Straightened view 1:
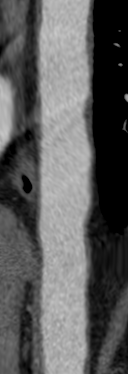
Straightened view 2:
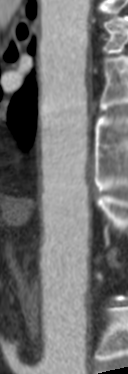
Straightened (curved planar) CT angiography reformats of the aorta in two planes at right angles.
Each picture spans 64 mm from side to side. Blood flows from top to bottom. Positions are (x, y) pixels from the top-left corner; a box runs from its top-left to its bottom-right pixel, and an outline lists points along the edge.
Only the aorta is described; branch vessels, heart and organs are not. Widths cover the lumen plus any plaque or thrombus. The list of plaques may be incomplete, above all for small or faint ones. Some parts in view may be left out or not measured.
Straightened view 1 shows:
Aorta from the descending thoracic part to the abdominal part (35, 0)-(93, 373): single lumen, without aneurysm or stenosis, up to about 28 mm wide on this picture. Non-calcified wall material: outline (89, 96) (93, 100) (89, 108) (93, 138) (91, 141) (88, 139) (86, 121) (83, 116); outline (86, 220) (89, 222) (89, 232) (93, 242) (93, 254) (88, 256) (84, 242); outline (89, 13) (92, 14) (93, 34) (91, 59) (86, 49).
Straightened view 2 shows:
Aorta from the descending thoracic part to the abdominal part (34, 0)-(95, 373): single lumen, without aneurysm or stenosis, greatest width here about 28 mm. Non-calcified wall material: (39, 233); (89, 75).
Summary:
No aneurysm, dissection or stenosis here. Atherosclerosis, with non-calcified plaque or thrombus.